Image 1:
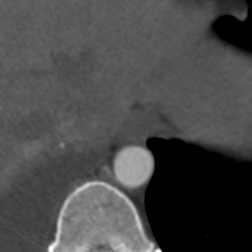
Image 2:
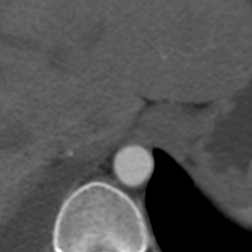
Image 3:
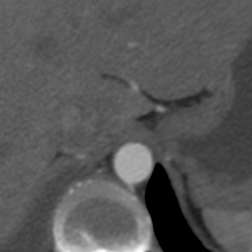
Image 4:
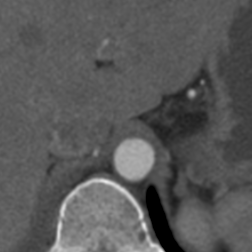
Axial CT angiography series of the aorta from top to bottom.
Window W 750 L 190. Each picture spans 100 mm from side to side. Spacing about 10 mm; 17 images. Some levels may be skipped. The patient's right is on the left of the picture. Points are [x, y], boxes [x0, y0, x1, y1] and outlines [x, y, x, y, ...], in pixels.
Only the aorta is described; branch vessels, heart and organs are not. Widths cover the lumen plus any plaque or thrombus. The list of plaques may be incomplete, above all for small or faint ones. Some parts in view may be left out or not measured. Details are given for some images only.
Image 2. Aorta outline [127, 147, 141, 147, 149, 155, 149, 172, 138, 183, 125, 183, 115, 170, 115, 159]: unremarkable, measuring 15 by 14 mm.
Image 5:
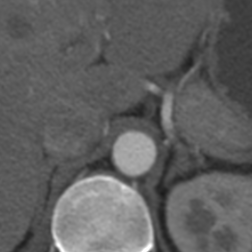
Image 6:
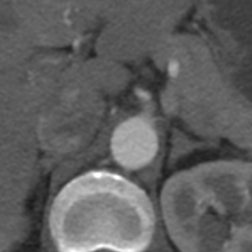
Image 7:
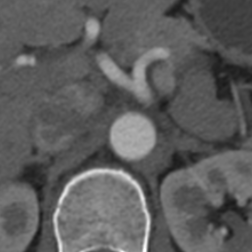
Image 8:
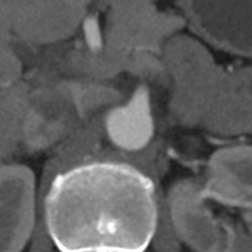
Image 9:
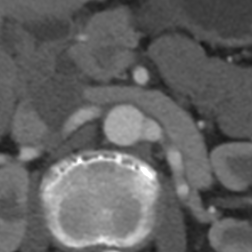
Image 5. Aorta outline [127, 132, 146, 135, 155, 146, 153, 161, 141, 173, 125, 173, 113, 156, 117, 140]: normal, measuring 17 by 17 mm.
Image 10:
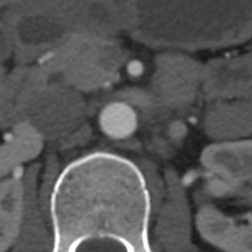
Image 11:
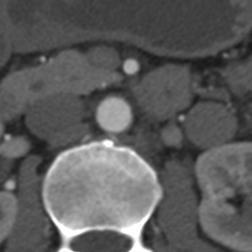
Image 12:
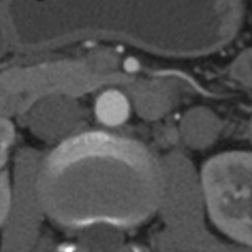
Image 12. Abdominal aorta outline [107, 91, 117, 91, 128, 106, 126, 115, 116, 124, 103, 122, 96, 113, 98, 98]: unremarkable, 14 x 13 mm.
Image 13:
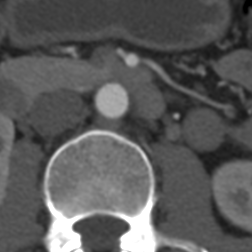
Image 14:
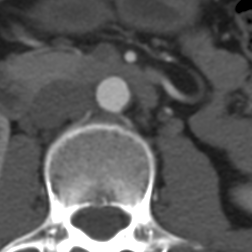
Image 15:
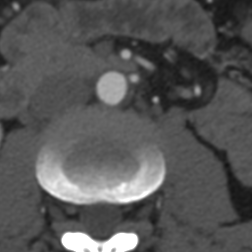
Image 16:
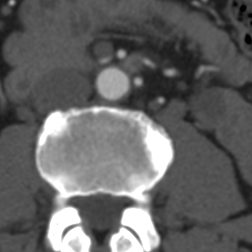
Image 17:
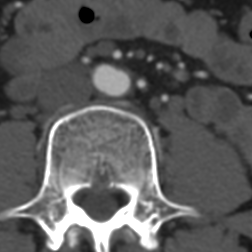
Image 15. Abdominal aorta outline [107, 73, 117, 73, 124, 78, 124, 94, 117, 102, 105, 102, 98, 93, 98, 82]: unremarkable, measuring 12 by 11 mm.
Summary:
Normal aorta on these images.